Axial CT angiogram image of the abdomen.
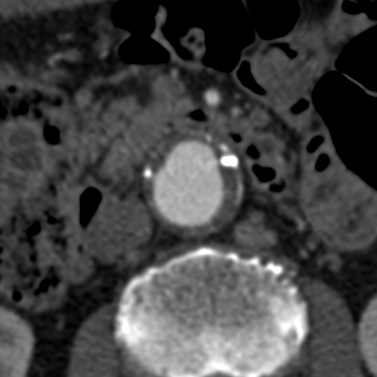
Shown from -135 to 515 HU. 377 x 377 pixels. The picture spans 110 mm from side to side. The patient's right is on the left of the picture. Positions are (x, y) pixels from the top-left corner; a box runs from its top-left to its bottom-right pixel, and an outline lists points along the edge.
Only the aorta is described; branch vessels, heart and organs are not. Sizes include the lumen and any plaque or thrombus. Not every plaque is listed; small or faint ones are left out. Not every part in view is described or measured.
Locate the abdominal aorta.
(143, 129)-(241, 233).
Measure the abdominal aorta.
About 30 mm across.
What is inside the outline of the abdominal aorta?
Contrast-filled lumen: outline (183, 142) (206, 145) (218, 162) (222, 197) (216, 212) (199, 224) (169, 220) (154, 200) (154, 178). Non-calcified plaque or thrombus: outline (148, 177) (153, 177) (154, 209) (145, 201) (143, 192) (143, 182), on the right side; outline (180, 129) (199, 129) (204, 142) (183, 141) (158, 171) (152, 171) (148, 158) (157, 152) (153, 147) (171, 131), on the right anterior side; outline (221, 167) (239, 171) (232, 200) (238, 204) (234, 212) (213, 231) (175, 231) (173, 223) (199, 225) (217, 212) (223, 197) (218, 170), along the left posterior wall. Calcified plaque: (147, 173), along the right wall; (227, 161), along the left anterior wall.
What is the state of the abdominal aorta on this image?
Aneurysmal dilatation.